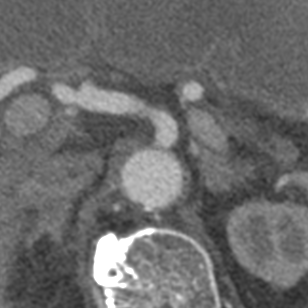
Transverse CT angiogram image through the aorta.
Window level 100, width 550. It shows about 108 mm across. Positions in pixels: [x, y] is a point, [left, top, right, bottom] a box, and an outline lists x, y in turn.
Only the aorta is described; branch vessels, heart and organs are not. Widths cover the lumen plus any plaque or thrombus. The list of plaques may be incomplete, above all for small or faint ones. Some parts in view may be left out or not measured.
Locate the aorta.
Outline [145, 150, 166, 154, 180, 170, 178, 191, 165, 204, 153, 208, 145, 208, 136, 201, 122, 183, 126, 164].
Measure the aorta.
21 x 20 mm.
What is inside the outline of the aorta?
Contrast-filled lumen: near 210 HU.
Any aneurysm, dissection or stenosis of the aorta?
No aneurysm, dissection or stenosis.